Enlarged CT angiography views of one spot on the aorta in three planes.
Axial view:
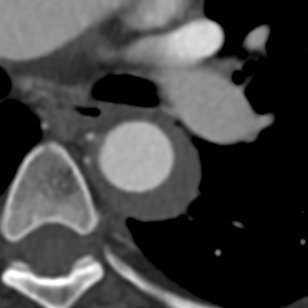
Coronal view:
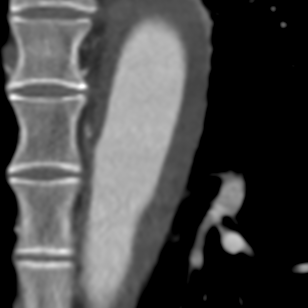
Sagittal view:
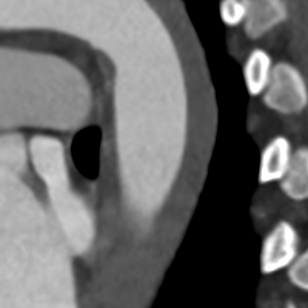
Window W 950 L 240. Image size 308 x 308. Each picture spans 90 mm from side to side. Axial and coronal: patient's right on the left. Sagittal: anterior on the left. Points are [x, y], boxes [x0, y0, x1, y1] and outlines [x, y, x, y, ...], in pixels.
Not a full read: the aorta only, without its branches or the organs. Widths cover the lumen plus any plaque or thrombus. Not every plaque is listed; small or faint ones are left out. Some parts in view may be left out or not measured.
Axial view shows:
Descending thoracic aorta [91, 114, 200, 216]: non-enhancing thickening of the wall, 34 x 29 mm. Patent lumen: outline [128, 121, 154, 123, 173, 147, 168, 177, 149, 191, 117, 188, 98, 165, 107, 133], on the right anterior side, taking 50% of the vessel's area, about 420 HU. Wall thickening: [177, 188], nearly circumferential, near 60 HU.
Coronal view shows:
Descending thoracic aorta [75, 49, 210, 307]: non-enhancing wall thickening beside the lumen, up to about 30 mm wide on this picture. Patent lumen: [137, 129]. Wall thickening: [107, 74]; [157, 213].
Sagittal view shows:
Aorta from the arch to the descending thoracic part [0, 0, 195, 58]: single lumen, without aneurysm or stenosis, only partly in this plane. Non-calcified plaque or thrombus: [172, 16].
Descending thoracic aorta [88, 40, 213, 307]: non-enhancing wall thickening beside the lumen, up to about 31 mm wide on this picture. Patent lumen: [150, 116]. Wall thickening: [109, 76]; [129, 264].
Conclusion:
Non-enhancing wall thickening of the descending thoracic aorta. Non-calcified plaque or thrombus.